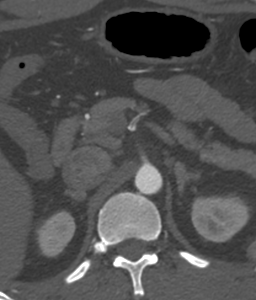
CT angiogram of the abdomen, axial slice.
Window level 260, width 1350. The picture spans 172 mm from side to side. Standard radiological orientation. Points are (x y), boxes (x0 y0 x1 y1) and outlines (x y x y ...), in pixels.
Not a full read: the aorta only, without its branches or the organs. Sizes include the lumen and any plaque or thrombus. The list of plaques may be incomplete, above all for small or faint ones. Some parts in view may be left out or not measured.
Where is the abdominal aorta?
Outline (144 163 152 165 161 176 161 186 153 193 143 193 135 185 136 173).
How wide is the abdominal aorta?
Measuring 21 by 18 mm.
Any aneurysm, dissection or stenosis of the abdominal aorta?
Normal.
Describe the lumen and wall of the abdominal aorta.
Patent lumen: near 560 HU.